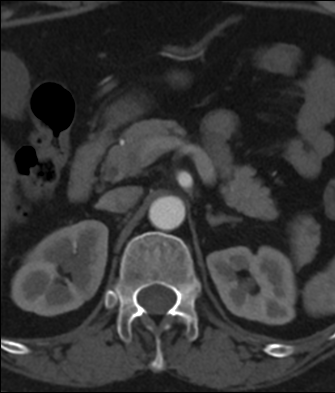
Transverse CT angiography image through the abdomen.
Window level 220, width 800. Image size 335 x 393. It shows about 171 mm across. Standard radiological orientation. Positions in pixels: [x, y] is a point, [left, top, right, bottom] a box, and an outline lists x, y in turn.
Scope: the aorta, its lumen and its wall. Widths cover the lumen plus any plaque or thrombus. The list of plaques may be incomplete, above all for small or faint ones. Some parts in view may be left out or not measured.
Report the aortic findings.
Abdominal aorta: [149, 195, 185, 230]
- finding: not aneurysmal, dissected or narrowed
- size: about 19 mm across
- lumen: near 340 HU